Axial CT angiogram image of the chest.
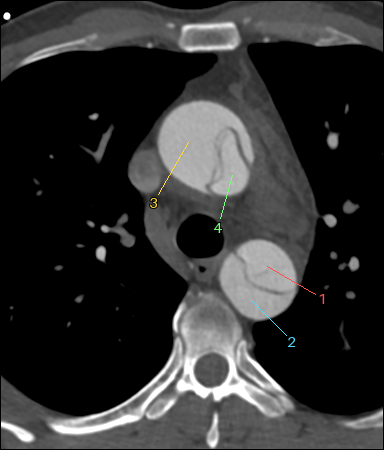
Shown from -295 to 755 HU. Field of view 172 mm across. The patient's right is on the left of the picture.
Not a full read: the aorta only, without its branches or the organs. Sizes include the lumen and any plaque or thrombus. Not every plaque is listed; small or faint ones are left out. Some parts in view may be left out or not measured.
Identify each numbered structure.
1. True lumen of the descending aorta.
2. False lumen of the descending aorta.
3. False lumen of the ascending aorta.
4. True lumen of the ascending aorta.
Dissection of the ascending aorta and descending aorta. The ascending aorta is involved: Stanford type A.